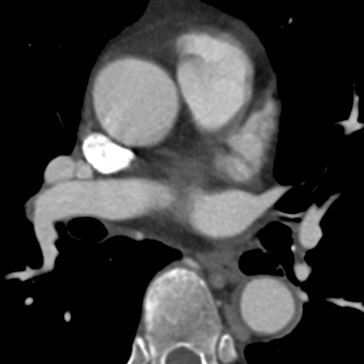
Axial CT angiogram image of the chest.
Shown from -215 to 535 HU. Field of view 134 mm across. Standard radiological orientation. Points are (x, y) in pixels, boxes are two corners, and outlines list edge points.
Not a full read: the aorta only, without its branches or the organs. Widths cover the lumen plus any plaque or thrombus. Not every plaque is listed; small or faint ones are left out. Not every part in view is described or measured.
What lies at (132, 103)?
Contrast-filled lumen of the proximal ascending aorta.
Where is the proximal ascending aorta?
Outline (113, 62) (151, 65) (176, 93) (176, 111) (170, 125) (139, 152) (113, 152) (98, 135) (95, 84) (98, 75).
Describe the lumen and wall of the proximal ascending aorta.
Contrast-filled lumen: about 290 HU.
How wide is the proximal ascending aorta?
About 32 mm across.
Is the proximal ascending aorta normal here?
Single lumen, without aneurysm or stenosis.
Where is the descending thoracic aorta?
Outline (261, 275) (279, 275) (291, 281) (302, 298) (302, 315) (296, 327) (279, 338) (261, 338) (253, 334) (239, 316) (239, 297) (244, 286).
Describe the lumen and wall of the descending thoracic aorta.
Contrast-filled lumen: outline (255, 279) (272, 279) (285, 286) (291, 294) (291, 317) (275, 331) (256, 331) (242, 315) (244, 288), near 290 HU. Non-calcified wall material: outline (273, 275) (279, 275) (296, 286) (302, 298) (302, 315) (291, 332) (279, 338) (261, 338) (257, 332) (275, 332) (283, 328) (293, 314) (292, 294) (285, 285) (274, 280), along the left wall.
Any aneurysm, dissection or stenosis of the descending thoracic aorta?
No aneurysm, dissection or stenosis.
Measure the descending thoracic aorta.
About 24 mm across.